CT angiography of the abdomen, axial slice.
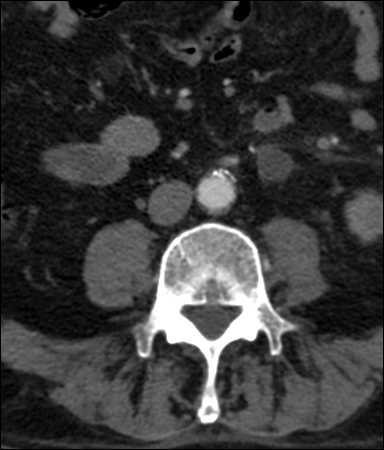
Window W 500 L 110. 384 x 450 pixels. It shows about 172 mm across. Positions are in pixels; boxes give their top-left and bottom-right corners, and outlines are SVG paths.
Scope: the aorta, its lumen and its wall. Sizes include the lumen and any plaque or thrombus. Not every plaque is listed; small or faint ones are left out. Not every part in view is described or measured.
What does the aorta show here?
Abdominal aorta outline M214 170L227 171L236 180L237 186L233 204L220 213L205 210L197 197L201 179Z: no aneurysm, dissection or stenosis, about 19 mm across. Lumen: (x=215, y=193). Non-calcified wall material: outline M228 201H233V204L224 212L213 213L207 210V207L214 209L225 206Z, along the posterior wall, near 70 HU.